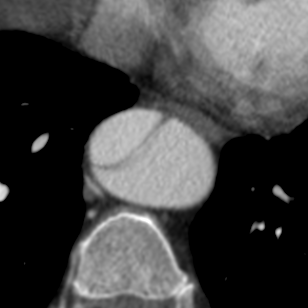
CT angiogram of the chest, axial slice.
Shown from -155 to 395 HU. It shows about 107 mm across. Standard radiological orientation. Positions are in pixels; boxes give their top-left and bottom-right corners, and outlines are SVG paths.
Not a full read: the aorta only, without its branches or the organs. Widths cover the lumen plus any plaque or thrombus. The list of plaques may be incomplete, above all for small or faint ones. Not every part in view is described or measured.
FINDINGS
Descending aorta x1=91 y1=111 x2=211 y2=204: dissected, with a true and a false lumen, about 32 mm wide, cut at a slant. True lumen: outline M128 111H155L159 115L136 148L140 154L134 157L132 150L118 162H93L91 142L97 130L106 121Z, along the right anterior wall. False lumen: (x=174, y=170), along the left posterior wall, about 230 HU.
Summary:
Dissection of the descending aorta.